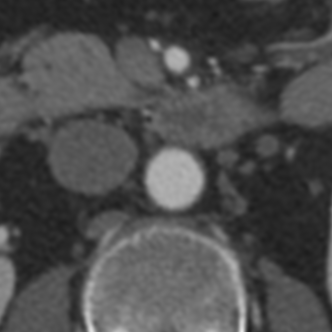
CT angiography of the abdomen, axial slice.
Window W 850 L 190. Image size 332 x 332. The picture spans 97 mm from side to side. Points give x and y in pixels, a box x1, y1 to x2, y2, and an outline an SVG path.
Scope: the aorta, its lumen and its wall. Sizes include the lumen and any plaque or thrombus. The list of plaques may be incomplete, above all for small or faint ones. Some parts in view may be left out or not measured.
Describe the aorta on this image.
Abdominal aorta x1=147 y1=151 x2=201 y2=208: not aneurysmal, dissected or narrowed, measuring 17 by 16 mm.